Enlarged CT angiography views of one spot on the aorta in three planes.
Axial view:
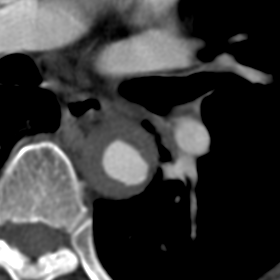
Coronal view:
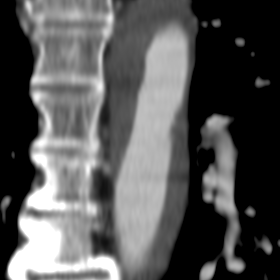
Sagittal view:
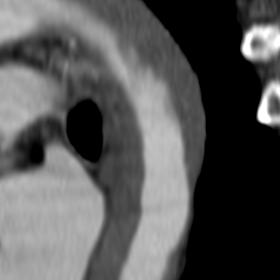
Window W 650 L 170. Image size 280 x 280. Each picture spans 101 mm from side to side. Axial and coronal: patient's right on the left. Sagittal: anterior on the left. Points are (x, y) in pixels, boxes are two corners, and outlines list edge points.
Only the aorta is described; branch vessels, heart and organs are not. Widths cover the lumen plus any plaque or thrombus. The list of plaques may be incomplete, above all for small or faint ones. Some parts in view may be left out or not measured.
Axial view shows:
Descending thoracic aorta (80, 117)-(157, 199): non-enhancing thickening of the wall that narrows the lumen, diameter about 29 mm. Contrast-filled lumen: (122, 163), taking 30% of the vessel's area, near 310 HU. Wall thickening: (109, 132), around most of the circumference.
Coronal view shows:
Descending thoracic aorta (110, 0)-(196, 279): non-enhancing thickening of the wall that narrows the lumen, up to about 29 mm wide on this picture. Contrast-filled lumen: (141, 186). Wall thickening: (139, 30); (169, 222).
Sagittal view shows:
Aorta from the arch to the descending thoracic part outline (0, 0) (138, 0) (182, 49) (201, 91) (205, 133) (175, 279) (88, 279) (115, 212) (126, 136) (120, 97) (98, 75) (98, 63) (79, 37) (0, 44): non-enhancing thickening of the wall that narrows the lumen, greatest width here about 29 mm. Contrast-filled lumen: (164, 203). Wall thickening: (122, 231); (141, 39).
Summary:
Non-enhancing wall thickening of the aortic arch and descending thoracic aorta.